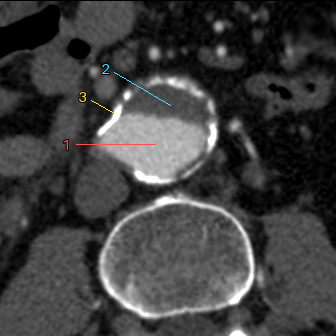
Axial CT angiography image of the abdomen.
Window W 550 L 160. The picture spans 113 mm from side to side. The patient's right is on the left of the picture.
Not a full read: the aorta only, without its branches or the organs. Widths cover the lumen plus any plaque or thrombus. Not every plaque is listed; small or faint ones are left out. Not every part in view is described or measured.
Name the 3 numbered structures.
1. Lumen of the abdominal aorta.
2. Non-calcified wall material in the abdominal aorta.
3. Calcified plaque in the abdominal aorta.
Aneurysm of the abdominal aorta. Calcified plaque and non-calcified plaque or thrombus.